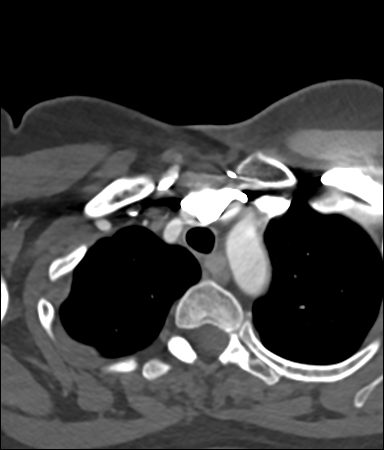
CT angiography of the upper chest, axial slice.
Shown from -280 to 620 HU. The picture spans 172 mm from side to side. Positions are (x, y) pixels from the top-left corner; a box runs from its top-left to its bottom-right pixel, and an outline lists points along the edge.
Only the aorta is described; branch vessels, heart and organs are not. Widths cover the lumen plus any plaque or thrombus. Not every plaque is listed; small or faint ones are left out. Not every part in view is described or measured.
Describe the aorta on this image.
Aortic arch (227, 218)-(264, 291): not aneurysm-sized on this cut, with no dissection or stenosis, cut lengthwise, about 15 mm wide.